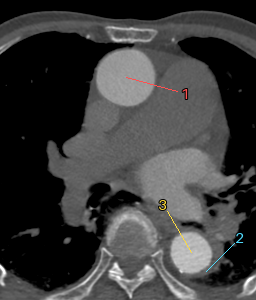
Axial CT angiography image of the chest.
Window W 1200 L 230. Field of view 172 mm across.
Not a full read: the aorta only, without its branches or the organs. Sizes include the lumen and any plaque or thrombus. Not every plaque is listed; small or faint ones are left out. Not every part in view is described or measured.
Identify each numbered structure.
1. Lumen of the ascending aorta.
2. Non-calcified wall material in the descending aorta.
3. Lumen of the descending aorta.
Borderline calibre of the ascending aorta. Non-calcified plaque or thrombus.